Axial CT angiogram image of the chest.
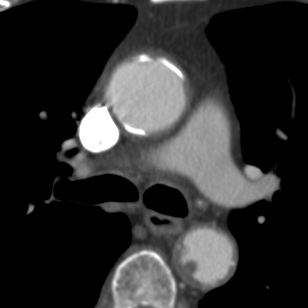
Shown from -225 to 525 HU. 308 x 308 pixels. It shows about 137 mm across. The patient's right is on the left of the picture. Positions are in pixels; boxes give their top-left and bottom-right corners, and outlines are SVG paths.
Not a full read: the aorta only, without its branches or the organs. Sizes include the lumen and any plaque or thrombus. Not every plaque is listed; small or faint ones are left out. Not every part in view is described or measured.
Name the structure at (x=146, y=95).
Patent lumen of the ascending aorta.
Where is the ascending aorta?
x1=102 y1=53 x2=187 y2=135.
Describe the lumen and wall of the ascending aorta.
Patent lumen: outline M136 62L143 66L151 62L162 65L164 71L175 75L178 82L183 85L186 97L184 109L169 127L158 132L146 133L148 127L145 124L126 122L105 105V87L110 78L123 66Z. Wall calcification: (x=130, y=129), along the posterior wall; (x=177, y=71), on the left anterior side.
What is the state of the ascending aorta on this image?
Slightly wide (borderline), with no dissection or stenosis.
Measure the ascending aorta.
About 37 mm across.
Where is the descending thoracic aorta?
x1=176 y1=226 x2=234 y2=288.
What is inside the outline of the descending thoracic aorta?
Patent lumen: outline M198 227H211L225 235L232 244L233 264L229 267L228 273L222 279L211 281L207 285L193 278L197 266L191 259L185 263L181 261L185 235Z, near 280 HU. Non-calcified wall material: (x=187, y=271), along the right posterior wall.
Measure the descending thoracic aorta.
About 27 mm across.
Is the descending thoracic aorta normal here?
No aneurysm, dissection or stenosis.